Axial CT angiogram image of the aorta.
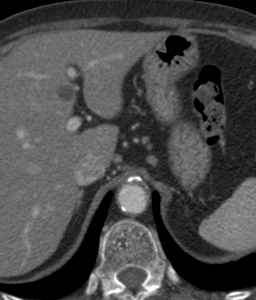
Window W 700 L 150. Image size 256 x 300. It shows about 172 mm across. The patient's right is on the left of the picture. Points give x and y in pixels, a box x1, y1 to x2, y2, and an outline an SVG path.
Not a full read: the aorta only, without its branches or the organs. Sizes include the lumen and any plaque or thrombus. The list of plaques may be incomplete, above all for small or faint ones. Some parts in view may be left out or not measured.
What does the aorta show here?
Aorta: x1=119 y1=175 x2=147 y2=212
- finding: not aneurysmal, dissected or narrowed
- size: about 18 mm wide, cut at a slant
- patent lumen: (x=132, y=198)
- wall calcification: (x=123, y=208), on the right posterior side; (x=130, y=179), on the anterior side